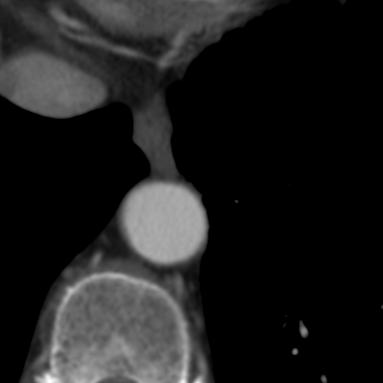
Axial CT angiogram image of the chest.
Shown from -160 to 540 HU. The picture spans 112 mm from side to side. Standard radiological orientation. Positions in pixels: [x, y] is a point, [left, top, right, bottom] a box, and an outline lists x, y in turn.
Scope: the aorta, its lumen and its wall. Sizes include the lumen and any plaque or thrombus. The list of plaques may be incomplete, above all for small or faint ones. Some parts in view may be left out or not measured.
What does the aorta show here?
[{"segment": "descending thoracic aorta", "location": "outline [151, 183, 180, 185, 201, 206, 205, 220, 203, 241, 184, 260, 149, 260, 128, 239, 124, 225, 126, 201, 135, 190]", "finding": "single lumen, without aneurysm or stenosis", "size": "about 24 mm across", "lumen": "near 300 HU"}]